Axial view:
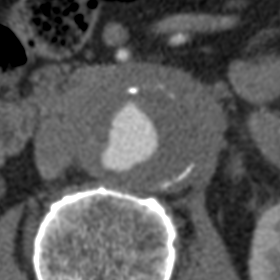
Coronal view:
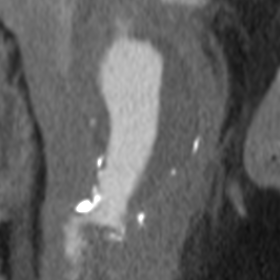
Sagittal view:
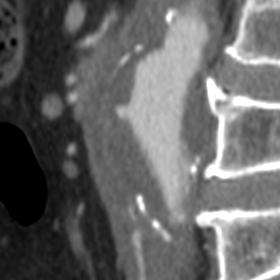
Enlarged CT angiography views of one spot on the aorta in three planes.
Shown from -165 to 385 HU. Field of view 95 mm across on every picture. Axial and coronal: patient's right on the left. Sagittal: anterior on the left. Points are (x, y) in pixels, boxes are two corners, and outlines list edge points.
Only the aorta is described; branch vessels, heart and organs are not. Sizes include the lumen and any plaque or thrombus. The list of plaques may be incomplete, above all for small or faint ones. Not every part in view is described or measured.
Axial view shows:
Abdominal aorta: (92, 86)-(196, 190)
- finding: aneurysmal
- size: diameter about 36 mm
- patent lumen: outline (127, 104) (132, 104) (150, 122) (156, 134) (156, 146) (143, 160) (118, 170) (105, 165) (103, 154) (109, 146) (113, 120), on the right side, about 230 HU
- non-calcified plaque or thrombus: (174, 134)
- wall calcification: (132, 90), along the anterior wall
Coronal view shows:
Abdominal aorta: (76, 30)-(200, 221)
- finding: aneurysm
- size: up to about 34 mm wide on this picture
- patent lumen: (131, 80)
- non-calcified plaque or thrombus: (102, 120); (175, 127)
- wall calcification: (83, 206); (99, 162); (141, 217)
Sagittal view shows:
Abdominal aorta: (105, 9)-(214, 229)
- finding: aneurysmal dilatation
- size: greatest width here about 34 mm
- patent lumen: (158, 97)
- non-calcified plaque or thrombus: (134, 160); (194, 128)
- wall calcification: (141, 206); (155, 224); (193, 169)
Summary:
Aneurysm of the abdominal aorta. Calcified plaque and non-calcified plaque or thrombus.